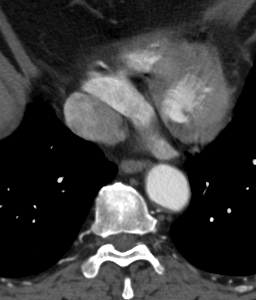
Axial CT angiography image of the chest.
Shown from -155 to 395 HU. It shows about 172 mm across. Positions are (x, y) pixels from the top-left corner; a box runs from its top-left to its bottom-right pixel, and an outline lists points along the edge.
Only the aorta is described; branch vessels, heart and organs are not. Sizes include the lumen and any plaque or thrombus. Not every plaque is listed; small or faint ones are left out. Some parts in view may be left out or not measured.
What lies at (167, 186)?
Patent lumen of the descending aorta.
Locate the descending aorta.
Outline (158, 165) (167, 165) (177, 170) (186, 181) (188, 190) (187, 198) (184, 204) (178, 209) (163, 206) (149, 196) (147, 191) (147, 177) (149, 172).
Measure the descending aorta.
About 26 mm wide, cut at a slant.
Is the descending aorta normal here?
No aneurysm, dissection or stenosis.
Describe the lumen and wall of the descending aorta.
Patent lumen: near 300 HU.